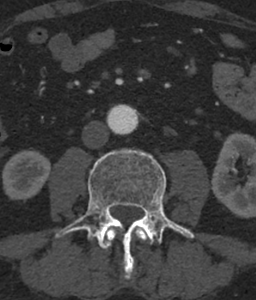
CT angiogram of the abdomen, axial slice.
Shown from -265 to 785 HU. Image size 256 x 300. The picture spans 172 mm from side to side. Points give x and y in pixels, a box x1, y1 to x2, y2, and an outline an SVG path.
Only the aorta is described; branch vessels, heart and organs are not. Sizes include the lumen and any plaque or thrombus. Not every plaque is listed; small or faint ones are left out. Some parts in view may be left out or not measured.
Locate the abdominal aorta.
x1=108 y1=105 x2=137 y2=133.
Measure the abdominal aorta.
20 x 19 mm.
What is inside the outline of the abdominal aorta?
Lumen: near 430 HU.
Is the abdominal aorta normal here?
Single lumen, without aneurysm or stenosis.